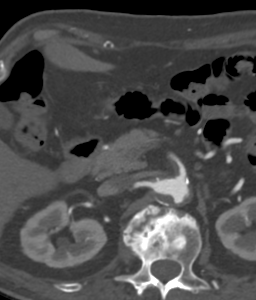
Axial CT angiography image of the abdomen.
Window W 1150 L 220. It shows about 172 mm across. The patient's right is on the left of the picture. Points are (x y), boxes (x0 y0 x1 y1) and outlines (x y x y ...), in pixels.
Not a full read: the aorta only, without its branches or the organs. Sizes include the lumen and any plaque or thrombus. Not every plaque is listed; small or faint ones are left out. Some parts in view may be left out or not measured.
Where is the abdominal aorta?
Outline (175 176 187 177 189 179 189 196 187 200 180 205 163 205 159 203 152 194 154 179 156 177 163 178).
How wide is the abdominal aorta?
Short axis about 20 mm (oblique cut).
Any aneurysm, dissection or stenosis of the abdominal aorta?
No aneurysm, dissection or stenosis.
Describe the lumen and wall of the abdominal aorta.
Lumen: (177 188), near 530 HU. Non-calcified plaque or thrombus: outline (157 193 172 196 176 205 170 205 168 202 160 200 155 196), on the right posterior side. Wall calcification: (187 181), along the left anterior wall.